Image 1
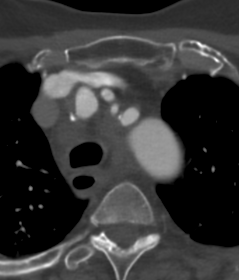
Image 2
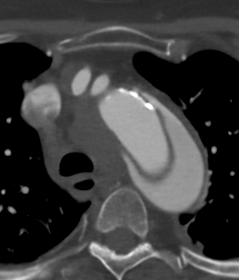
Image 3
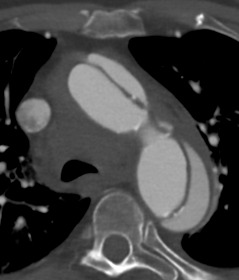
Consecutive axial CT images running from head to feet.
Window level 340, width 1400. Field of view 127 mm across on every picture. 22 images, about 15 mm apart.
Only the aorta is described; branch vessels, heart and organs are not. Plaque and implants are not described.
Images 1 to 3: aortic arch.
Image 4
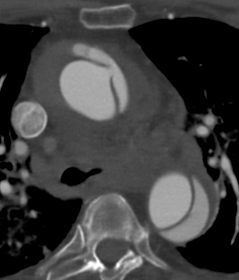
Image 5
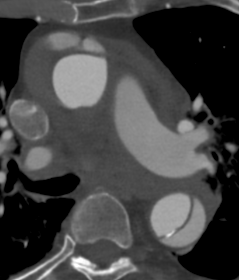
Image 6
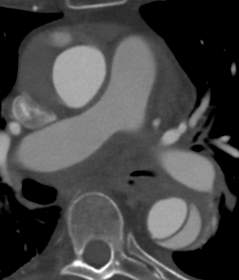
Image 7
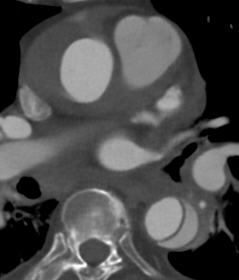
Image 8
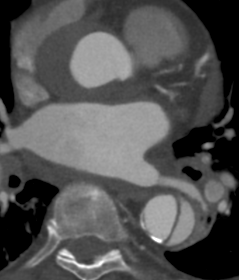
Images 4-8 pass through the ascending aorta and descending thoracic aorta.
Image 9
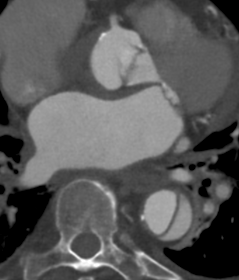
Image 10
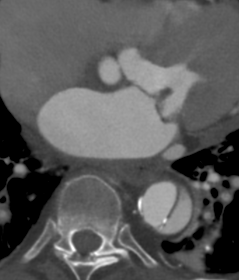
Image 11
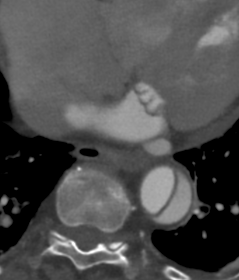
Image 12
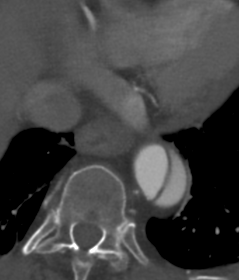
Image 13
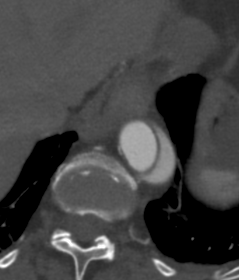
Images 9 to 13: proximal ascending aorta and descending thoracic aorta.
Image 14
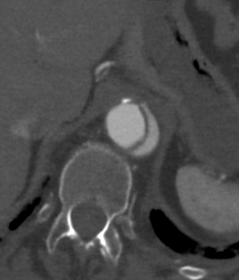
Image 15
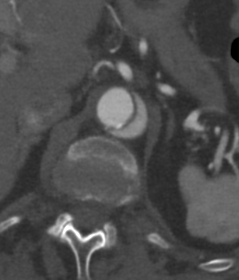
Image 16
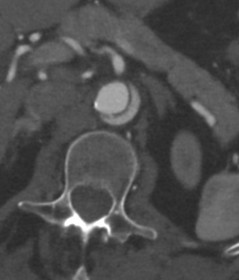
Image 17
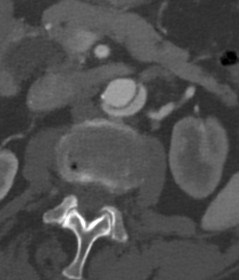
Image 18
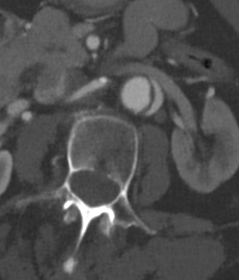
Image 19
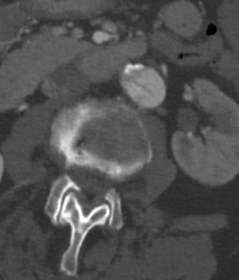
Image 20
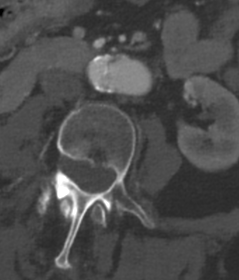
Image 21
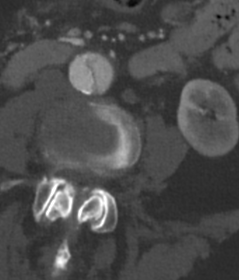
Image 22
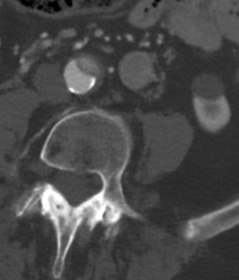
Images 19 to 22: abdominal aorta and aortic bifurcation.
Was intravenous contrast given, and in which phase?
Arterial phase.
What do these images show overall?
Taken as a whole, the scan shows an untreated aortic dissection.